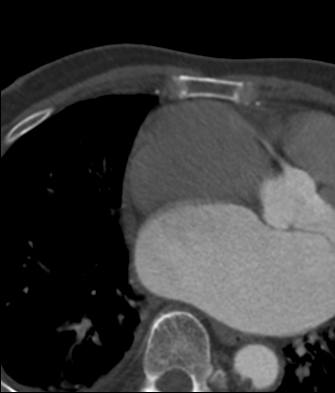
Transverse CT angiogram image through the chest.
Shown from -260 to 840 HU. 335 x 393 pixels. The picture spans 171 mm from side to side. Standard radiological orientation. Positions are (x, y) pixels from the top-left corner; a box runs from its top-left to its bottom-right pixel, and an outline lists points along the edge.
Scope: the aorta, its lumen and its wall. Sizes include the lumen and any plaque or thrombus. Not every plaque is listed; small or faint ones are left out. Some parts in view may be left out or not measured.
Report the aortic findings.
Descending thoracic aorta: outline (256, 343) (271, 347) (282, 360) (282, 376) (279, 382) (268, 391) (248, 391) (234, 376) (234, 357) (243, 347)
- finding: not aneurysmal, dissected or narrowed
- size: partly outside the picture
- contrast-filled lumen: (257, 363)
- non-calcified wall material: outline (235, 373) (240, 376) (242, 381) (250, 379) (254, 390) (245, 389) (237, 381), along the right posterior wall; (281, 370), along the left wall